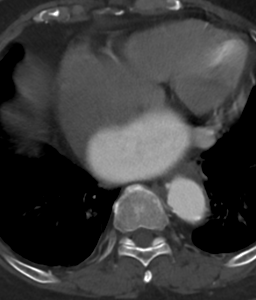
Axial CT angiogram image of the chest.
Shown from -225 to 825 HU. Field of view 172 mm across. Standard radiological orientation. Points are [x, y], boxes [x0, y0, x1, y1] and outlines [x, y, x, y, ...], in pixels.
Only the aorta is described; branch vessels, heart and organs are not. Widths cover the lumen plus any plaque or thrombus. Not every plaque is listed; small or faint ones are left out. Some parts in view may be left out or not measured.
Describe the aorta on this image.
Descending thoracic aorta [168, 177, 205, 221]: no aneurysm, dissection or stenosis, short axis about 24 mm (oblique cut).